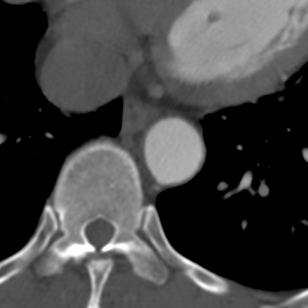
Transverse CT angiogram image through the chest.
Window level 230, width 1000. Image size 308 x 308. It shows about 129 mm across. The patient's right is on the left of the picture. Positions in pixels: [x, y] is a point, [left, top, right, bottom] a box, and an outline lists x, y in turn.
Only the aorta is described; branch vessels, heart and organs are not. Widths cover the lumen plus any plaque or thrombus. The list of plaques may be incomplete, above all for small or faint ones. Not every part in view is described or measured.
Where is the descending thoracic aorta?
Outline [168, 120, 178, 120, 197, 134, 200, 159, 189, 175, 179, 180, 162, 182, 148, 164, 147, 143, 150, 133, 161, 122].
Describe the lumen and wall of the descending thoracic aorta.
Patent lumen: near 390 HU.
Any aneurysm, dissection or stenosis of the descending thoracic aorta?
No aneurysm, dissection or stenosis.
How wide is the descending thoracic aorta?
Measuring 26 by 23 mm.